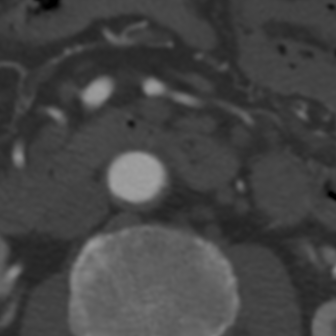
CT angiography of the abdomen, axial slice.
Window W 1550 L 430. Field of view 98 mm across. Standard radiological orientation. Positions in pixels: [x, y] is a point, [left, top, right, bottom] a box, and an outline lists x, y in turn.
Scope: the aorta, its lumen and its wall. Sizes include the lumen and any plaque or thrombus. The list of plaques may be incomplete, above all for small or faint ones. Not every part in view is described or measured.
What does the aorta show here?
Abdominal aorta [108, 153, 164, 202]: not aneurysmal, dissected or narrowed, 17 x 15 mm. Lumen: about 590 HU.